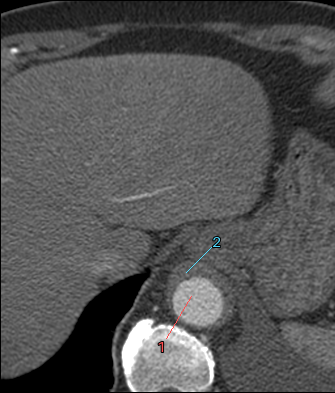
CT angiogram of the aorta, axial slice.
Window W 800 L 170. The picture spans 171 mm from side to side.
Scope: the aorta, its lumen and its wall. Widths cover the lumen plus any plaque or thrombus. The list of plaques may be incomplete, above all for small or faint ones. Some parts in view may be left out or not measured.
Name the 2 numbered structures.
1. True lumen of the aorta.
2. False lumen of the aorta.
Dissection of the aorta.